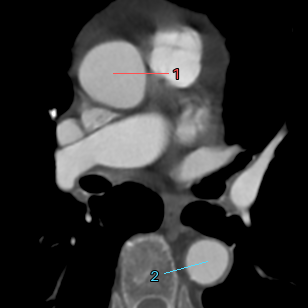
Transverse CT angiogram image through the chest.
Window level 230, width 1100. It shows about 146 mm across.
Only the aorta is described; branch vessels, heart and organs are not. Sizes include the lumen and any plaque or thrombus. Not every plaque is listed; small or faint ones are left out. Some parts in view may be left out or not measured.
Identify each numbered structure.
1. Contrast-filled lumen of the ascending aorta.
2. Contrast-filled lumen of the descending aorta.
No aneurysm, dissection or stenosis here.